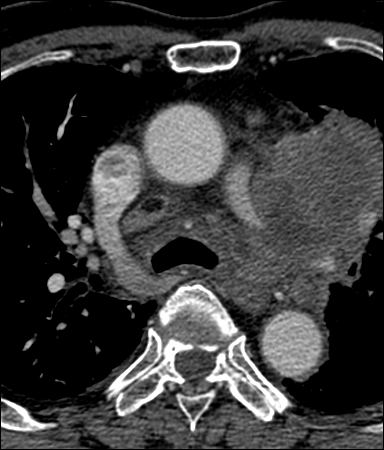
CT angiogram of the chest, axial slice.
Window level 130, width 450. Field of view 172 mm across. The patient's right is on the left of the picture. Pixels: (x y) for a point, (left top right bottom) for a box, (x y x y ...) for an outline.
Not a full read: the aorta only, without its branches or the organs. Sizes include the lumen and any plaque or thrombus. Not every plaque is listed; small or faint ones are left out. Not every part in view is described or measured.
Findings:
Ascending aorta outline (177 105 192 105 205 110 218 123 224 135 222 163 211 177 201 182 178 183 165 180 147 164 144 137 149 124 160 113): slightly wide (borderline), with no dissection or stenosis, measuring 37 by 35 mm.
Descending thoracic aorta outline (282 311 305 314 320 333 320 356 301 375 281 374 263 355 264 329): single lumen, without aneurysm or stenosis, diameter about 28 mm. Lumen: near 180 HU.
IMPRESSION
Borderline calibre of the ascending aorta.